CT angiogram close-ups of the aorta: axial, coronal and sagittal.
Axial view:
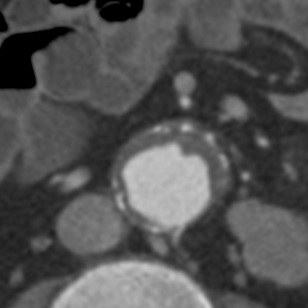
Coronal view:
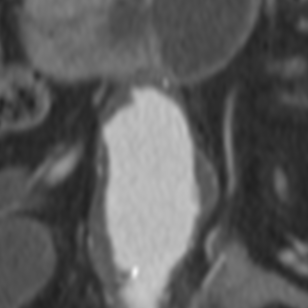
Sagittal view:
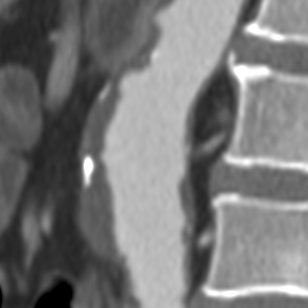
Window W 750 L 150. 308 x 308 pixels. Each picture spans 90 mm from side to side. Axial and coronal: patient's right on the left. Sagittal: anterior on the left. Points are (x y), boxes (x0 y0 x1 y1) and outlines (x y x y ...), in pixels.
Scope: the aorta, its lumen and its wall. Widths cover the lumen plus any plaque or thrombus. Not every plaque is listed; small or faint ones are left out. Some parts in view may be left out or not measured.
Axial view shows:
Abdominal aorta outline (156 124 194 124 228 158 228 189 221 205 209 219 181 233 152 230 115 205 115 165 122 149 134 135): aneurysmal dilatation, diameter about 33 mm. Contrast-filled lumen: outline (173 142 184 156 198 156 205 163 210 195 201 211 181 229 158 229 154 221 129 203 131 191 126 188 122 170 133 156). Non-calcified plaque or thrombus: (136 215), on the right posterior side; outline (172 124 179 133 203 131 206 148 219 147 228 168 224 200 193 228 186 222 211 195 209 168 198 155 184 155 175 141 147 148 121 170 125 189 115 180 117 159 134 135 149 127 166 135), along the left anterior wall.
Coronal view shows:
Abdominal aorta outline (144 78 181 87 183 109 195 117 188 127 200 136 218 195 200 198 193 242 165 283 165 307 109 307 88 229 102 166 98 117 112 91): aneurysmal dilatation, up to about 31 mm wide on this picture. Contrast-filled lumen: (151 188). Non-calcified plaque or thrombus: (104 258); (203 174). Calcified plaque: (135 271).
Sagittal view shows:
Abdominal aorta outline (175 0 243 0 218 63 199 85 157 47 162 33 157 20): not aneurysmal, dissected or narrowed, greatest width here about 19 mm.
Abdominal aorta outline (149 48 161 48 202 91 188 109 186 307 124 307 126 267 82 217 82 142 98 91 113 69 149 61 141 54): aneurysmal, greatest width here about 30 mm. Contrast-filled lumen: (145 149). Non-calcified plaque or thrombus: (98 205); (185 199). Calcified plaque: (88 165).
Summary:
Aneurysm of the abdominal aorta. Calcified and non-calcified wall material.